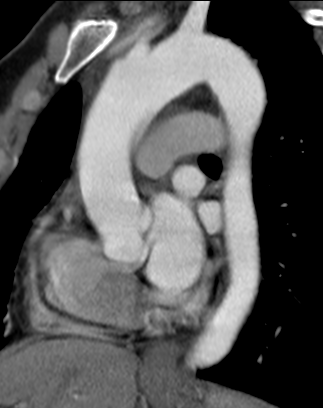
CT angiogram, oblique sagittal view along the aortic arch.
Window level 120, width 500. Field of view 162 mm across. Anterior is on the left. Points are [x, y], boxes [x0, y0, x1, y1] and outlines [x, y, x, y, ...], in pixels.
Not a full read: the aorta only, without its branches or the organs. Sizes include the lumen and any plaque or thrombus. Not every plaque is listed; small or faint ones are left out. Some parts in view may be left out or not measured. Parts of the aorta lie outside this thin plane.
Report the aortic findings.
Aorta from the ascending part to the descending thoracic part: outline [184, 18, 242, 50, 264, 92, 248, 148, 256, 292, 228, 351, 202, 367, 189, 361, 194, 346, 231, 284, 223, 203, 233, 150, 217, 95, 198, 81, 153, 115, 128, 158, 139, 201, 83, 201, 78, 178, 85, 123, 110, 68, 134, 50, 169, 38]
- finding: not aneurysmal, dissected or narrowed
- size: up to about 32 mm wide on this picture